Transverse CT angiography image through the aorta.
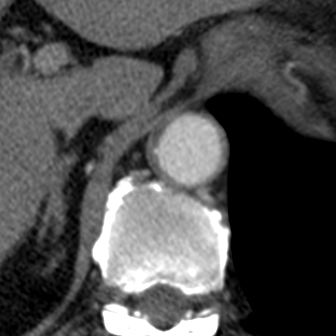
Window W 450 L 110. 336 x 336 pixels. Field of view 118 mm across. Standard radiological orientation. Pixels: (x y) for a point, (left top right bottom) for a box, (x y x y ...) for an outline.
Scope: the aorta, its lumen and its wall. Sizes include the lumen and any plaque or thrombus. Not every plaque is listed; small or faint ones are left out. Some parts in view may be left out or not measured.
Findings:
Aorta (153 110 226 183): not aneurysmal, dissected or narrowed, diameter about 26 mm. Contrast-filled lumen: outline (181 116 197 116 208 121 216 129 220 144 216 168 197 183 177 183 160 166 158 158 160 139). Non-calcified wall material: outline (174 112 178 112 179 117 165 129 159 145 154 147 156 128), along the right anterior wall; (203 115), on the left anterior side; (222 137), on the left side.
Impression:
No aneurysm, dissection or stenosis here. Atherosclerosis, with non-calcified plaque or thrombus.